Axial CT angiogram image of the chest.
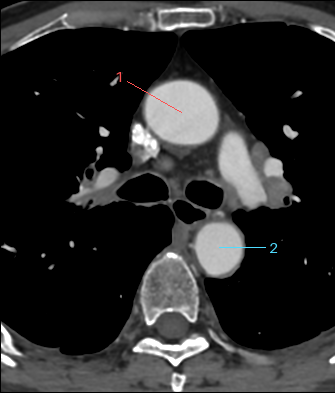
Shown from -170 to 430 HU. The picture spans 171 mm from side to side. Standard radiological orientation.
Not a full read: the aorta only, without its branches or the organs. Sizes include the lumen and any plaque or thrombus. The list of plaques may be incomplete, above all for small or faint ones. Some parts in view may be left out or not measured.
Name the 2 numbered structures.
1. Lumen of the ascending aorta.
2. Lumen of the descending thoracic aorta.
Borderline calibre of the ascending aorta.